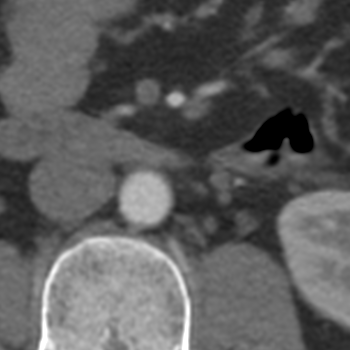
Transverse CT angiogram image through the abdomen.
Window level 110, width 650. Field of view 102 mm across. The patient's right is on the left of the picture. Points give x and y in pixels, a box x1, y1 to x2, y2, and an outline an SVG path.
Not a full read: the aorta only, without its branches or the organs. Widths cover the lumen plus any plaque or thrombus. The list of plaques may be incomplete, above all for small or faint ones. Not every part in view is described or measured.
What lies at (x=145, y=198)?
Patent lumen of the abdominal aorta.
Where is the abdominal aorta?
x1=121 y1=174 x2=166 y2=222.
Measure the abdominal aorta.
14 x 13 mm.
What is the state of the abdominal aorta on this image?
Unremarkable.
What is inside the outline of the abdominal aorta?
Patent lumen: about 240 HU.